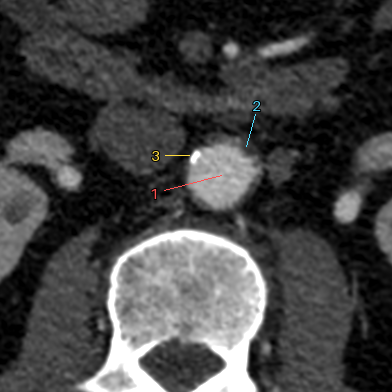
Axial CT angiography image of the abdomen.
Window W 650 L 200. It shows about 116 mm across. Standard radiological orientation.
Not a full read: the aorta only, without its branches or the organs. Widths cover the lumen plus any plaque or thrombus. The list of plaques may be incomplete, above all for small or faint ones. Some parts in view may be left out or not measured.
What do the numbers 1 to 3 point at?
1. Lumen of the abdominal aorta.
2. Non-calcified plaque or thrombus in the abdominal aorta.
3. Calcified plaque in the abdominal aorta.
No aneurysm, dissection or stenosis here. Atherosclerosis, with calcified and non-calcified wall material.